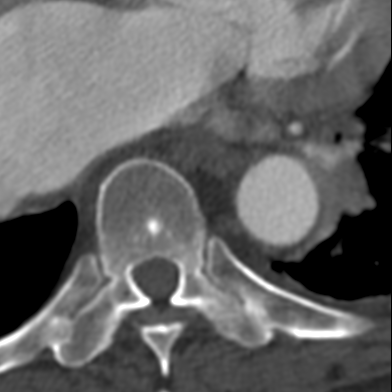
Transverse CT angiogram image through the chest.
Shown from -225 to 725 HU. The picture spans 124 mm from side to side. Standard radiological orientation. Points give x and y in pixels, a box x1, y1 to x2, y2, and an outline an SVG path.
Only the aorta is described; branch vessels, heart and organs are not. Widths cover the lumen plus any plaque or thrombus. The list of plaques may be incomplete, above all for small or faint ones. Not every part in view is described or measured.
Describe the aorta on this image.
Descending aorta x1=239 y1=157 x2=315 y2=241: no aneurysm, dissection or stenosis, about 26 mm across.